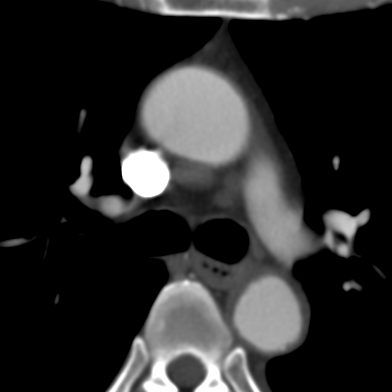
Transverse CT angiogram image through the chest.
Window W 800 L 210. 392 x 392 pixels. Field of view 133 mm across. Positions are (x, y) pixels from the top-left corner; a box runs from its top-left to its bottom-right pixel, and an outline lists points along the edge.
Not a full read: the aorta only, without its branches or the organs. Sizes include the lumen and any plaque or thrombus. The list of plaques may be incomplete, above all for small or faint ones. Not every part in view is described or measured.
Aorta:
Ascending aorta (144, 68)-(246, 162): single lumen, without aneurysm or stenosis, about 33 mm across. Lumen: near 340 HU.
Descending aorta (235, 279)-(299, 349): single lumen, without aneurysm or stenosis, measuring 24 by 21 mm.
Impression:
No aneurysm, dissection or stenosis here.